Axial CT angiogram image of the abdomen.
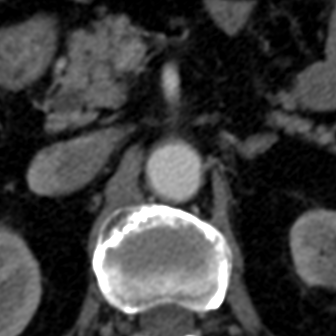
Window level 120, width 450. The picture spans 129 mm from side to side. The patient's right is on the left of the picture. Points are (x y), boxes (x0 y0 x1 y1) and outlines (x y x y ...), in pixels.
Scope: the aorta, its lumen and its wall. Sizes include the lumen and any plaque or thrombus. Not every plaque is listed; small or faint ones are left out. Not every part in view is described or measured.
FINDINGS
Abdominal aorta (148 143 199 200): not aneurysmal, dissected or narrowed, measuring 22 by 20 mm.
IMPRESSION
No aneurysm, dissection or stenosis here.